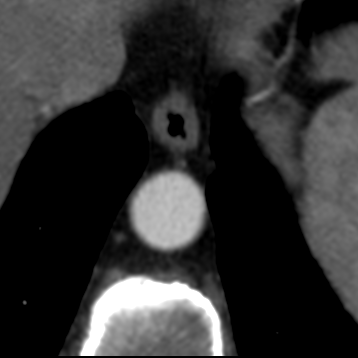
Transverse CT angiography image through the aorta.
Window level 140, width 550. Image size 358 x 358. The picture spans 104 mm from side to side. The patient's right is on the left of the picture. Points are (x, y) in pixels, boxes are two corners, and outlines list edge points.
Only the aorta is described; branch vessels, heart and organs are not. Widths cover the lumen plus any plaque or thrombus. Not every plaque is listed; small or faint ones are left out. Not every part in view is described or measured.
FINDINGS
Aorta (135, 176)-(201, 244): normal, about 20 mm across. Patent lumen: near 260 HU.
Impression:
Normal aorta here.